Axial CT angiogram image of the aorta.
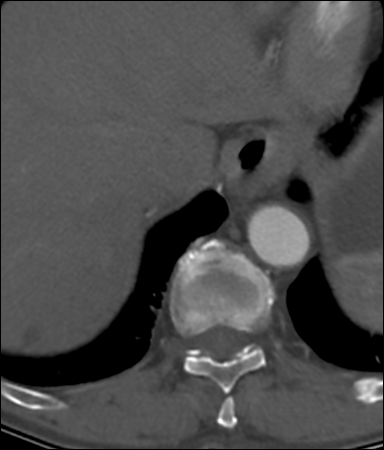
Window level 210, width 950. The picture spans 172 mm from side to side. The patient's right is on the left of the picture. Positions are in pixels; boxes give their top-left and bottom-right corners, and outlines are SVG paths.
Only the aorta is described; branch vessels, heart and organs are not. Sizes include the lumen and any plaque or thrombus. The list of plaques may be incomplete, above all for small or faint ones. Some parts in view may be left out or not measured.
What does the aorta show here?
[{"segment": "aorta", "location": "x1=248 y1=206 x2=308 y2=266", "finding": "single lumen, without aneurysm or stenosis", "size": "diameter about 27 mm", "contrast-filled lumen": "near 320 HU"}]